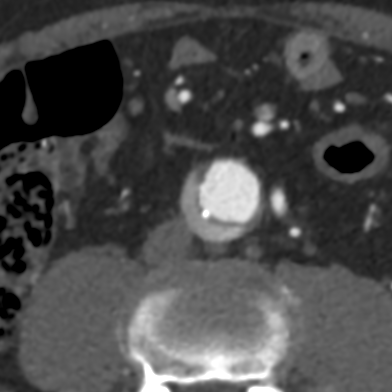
Axial CT angiography image of the abdomen.
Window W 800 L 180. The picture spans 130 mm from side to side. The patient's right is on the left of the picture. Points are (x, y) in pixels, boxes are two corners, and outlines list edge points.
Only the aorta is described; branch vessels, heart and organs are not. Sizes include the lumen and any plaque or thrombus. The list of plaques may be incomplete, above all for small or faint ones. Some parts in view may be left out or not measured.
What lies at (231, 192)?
True lumen of the abdominal aorta.
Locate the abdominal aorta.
(183, 160)-(259, 239).
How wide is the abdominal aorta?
Measuring 28 by 24 mm.
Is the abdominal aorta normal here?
Dissection, with two lumens.
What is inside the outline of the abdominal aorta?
True lumen: near 470 HU. False lumen: (218, 235), on the posterior side, about 270 HU.